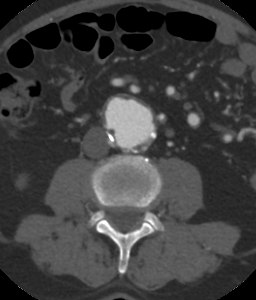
CT angiogram of the abdomen, axial slice.
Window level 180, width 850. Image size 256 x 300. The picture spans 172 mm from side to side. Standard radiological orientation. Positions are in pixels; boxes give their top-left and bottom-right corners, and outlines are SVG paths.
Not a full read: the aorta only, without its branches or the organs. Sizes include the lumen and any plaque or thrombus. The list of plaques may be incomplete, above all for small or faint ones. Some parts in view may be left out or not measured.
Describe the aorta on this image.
Abdominal aorta x1=100 y1=94 x2=156 y2=153: aneurysmal dilatation, 42 x 36 mm. Patent lumen: (x=131, y=120). Non-calcified wall material: outline M105 104L106 105V109L104 111V117L106 122L105 127L108 131L111 128L112 129H114L115 130V132L112 134L107 130L105 132L103 130L101 123L100 122V114L101 113L102 108Z, on the right side; (x=127, y=97), along the anterior wall; (x=154, y=121), on the left side. Calcified plaque: (x=111, y=138), on the right posterior side; (x=152, y=134), along the left posterior wall.